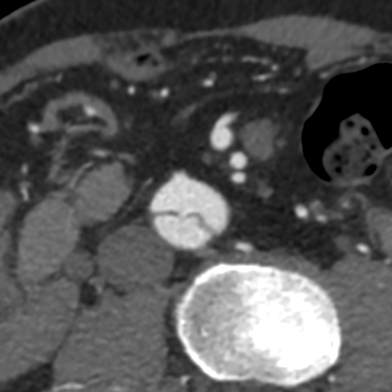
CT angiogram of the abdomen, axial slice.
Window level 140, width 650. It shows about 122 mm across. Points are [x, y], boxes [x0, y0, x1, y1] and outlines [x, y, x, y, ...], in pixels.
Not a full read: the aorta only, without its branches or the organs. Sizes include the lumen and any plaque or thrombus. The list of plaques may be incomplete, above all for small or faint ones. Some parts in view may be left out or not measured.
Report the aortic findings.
Abdominal aorta: outline [172, 180, 199, 182, 224, 202, 224, 226, 198, 246, 174, 244, 156, 226, 154, 200]
- finding: dissection
- size: 23 x 21 mm
- true lumen: outline [165, 215, 189, 219, 209, 236, 198, 246, 174, 244, 156, 226, 156, 218], on the posterior side
- false lumen: [185, 196], along the anterior wall, near 340 HU